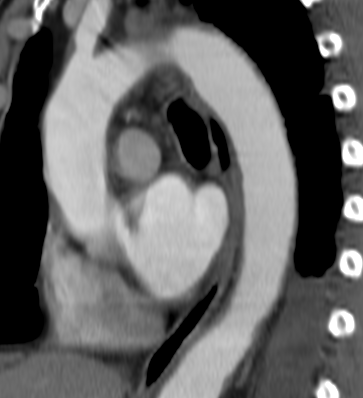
Oblique sagittal (candy-cane) CT angiography reformat of the thoracic aorta.
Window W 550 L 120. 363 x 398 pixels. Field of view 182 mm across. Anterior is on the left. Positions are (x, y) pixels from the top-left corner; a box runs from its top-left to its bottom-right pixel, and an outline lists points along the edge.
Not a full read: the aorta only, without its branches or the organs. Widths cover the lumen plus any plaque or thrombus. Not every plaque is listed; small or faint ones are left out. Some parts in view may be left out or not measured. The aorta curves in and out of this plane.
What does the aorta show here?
Aorta from the ascending part to the arch outline (125, 47) (128, 50) (133, 48) (148, 54) (148, 65) (113, 103) (104, 131) (104, 188) (107, 200) (113, 205) (118, 205) (122, 210) (125, 226) (70, 226) (46, 177) (47, 108) (74, 55) (80, 55) (82, 52) (104, 55) (107, 52) (115, 53): no aneurysm, dissection or stenosis, greatest width here about 30 mm.
Aorta from the arch to the diaphragm outline (178, 30) (220, 37) (244, 58) (278, 115) (293, 173) (293, 221) (275, 296) (254, 323) (250, 341) (223, 377) (216, 397) (159, 397) (188, 352) (231, 311) (246, 259) (244, 175) (238, 153) (226, 123) (201, 96) (192, 77) (170, 54) (163, 53) (163, 45): not aneurysmal, dissected or narrowed, greatest width here about 28 mm.